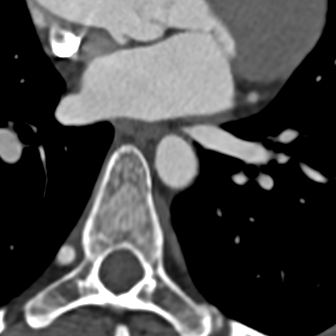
Axial CT angiography image of the chest.
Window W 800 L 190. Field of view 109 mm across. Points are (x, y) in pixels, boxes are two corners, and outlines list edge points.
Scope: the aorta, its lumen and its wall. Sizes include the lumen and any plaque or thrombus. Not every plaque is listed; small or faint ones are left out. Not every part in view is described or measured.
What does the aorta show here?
[{"segment": "descending aorta", "location": "outline (166, 137) (181, 139) (192, 152) (194, 171) (183, 184) (169, 184) (160, 175) (158, 147)", "finding": "no aneurysm, dissection or stenosis", "size": "about 12 mm wide, cut at a slant", "lumen": "near 350 HU"}]